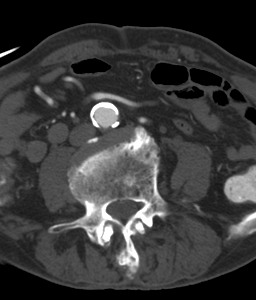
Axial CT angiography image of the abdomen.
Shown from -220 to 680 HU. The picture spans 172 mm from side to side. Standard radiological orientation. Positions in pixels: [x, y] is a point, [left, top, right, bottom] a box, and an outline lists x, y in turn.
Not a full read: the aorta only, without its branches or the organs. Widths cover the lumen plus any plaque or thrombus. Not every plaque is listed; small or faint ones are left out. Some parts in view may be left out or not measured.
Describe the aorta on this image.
Abdominal aorta [91, 103, 118, 127]: not aneurysmal, dissected or narrowed, 20 x 17 mm. Patent lumen: outline [101, 108, 111, 109, 117, 117, 116, 120, 108, 126, 99, 124, 95, 117, 96, 112]. Wall calcification: [106, 105], on the anterior side; [116, 124], along the left posterior wall.